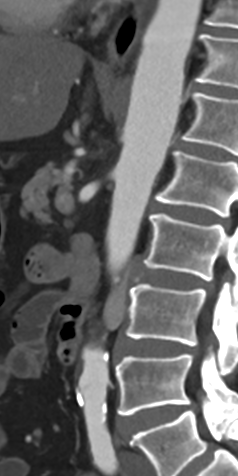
CT angiography of the abdomen, sagittal view.
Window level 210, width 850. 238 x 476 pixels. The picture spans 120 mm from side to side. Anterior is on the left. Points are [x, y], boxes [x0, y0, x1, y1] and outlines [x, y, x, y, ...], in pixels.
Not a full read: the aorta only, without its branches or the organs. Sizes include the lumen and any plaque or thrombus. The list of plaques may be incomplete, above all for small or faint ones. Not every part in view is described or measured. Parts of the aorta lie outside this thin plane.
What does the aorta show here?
Aorta from the descending thoracic part to the abdominal part outline [160, 0, 200, 0, 198, 15, 183, 60, 181, 100, 169, 144, 154, 175, 126, 262, 118, 270, 111, 270, 108, 235, 116, 186, 114, 170, 123, 151, 123, 124, 127, 121, 144, 36]: no aneurysm, dissection or stenosis, greatest width here about 25 mm.
Abdominal aorta [75, 347, 110, 419]: no aneurysm, dissection or stenosis, up to about 16 mm wide on this picture. Lumen: outline [86, 347, 100, 349, 106, 363, 102, 419, 84, 413, 84, 407, 88, 405, 84, 403, 81, 385, 85, 382, 79, 379, 83, 372, 87, 372, 84, 368]. Non-calcified wall material: [80, 371], about 30 HU. Wall calcification: [80, 400]; [105, 408]; [106, 357].